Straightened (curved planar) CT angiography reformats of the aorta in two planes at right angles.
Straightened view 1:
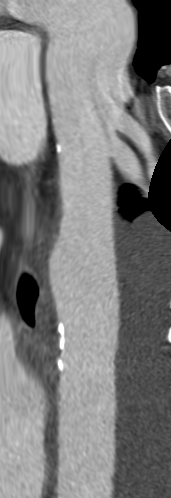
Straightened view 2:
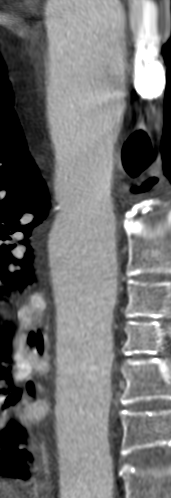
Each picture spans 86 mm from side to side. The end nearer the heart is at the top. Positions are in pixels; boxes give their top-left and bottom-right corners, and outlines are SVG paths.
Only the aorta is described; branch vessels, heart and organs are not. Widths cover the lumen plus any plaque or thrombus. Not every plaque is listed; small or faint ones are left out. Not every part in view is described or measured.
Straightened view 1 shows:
Aorta from the ascending part to the descending thoracic part x1=36 y1=0 x2=134 y2=497: mildly dilated in the ascending part and in the descending part, up to about 42 mm wide on this picture. Non-calcified plaque or thrombus: (x=56, y=374); (x=58, y=355). Calcified plaque: (x=59, y=148); (x=60, y=364); (x=61, y=328).
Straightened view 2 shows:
Aorta from the ascending part to the descending thoracic part x1=44 y1=0 x2=126 y2=497: mildly dilated in the ascending part and in the descending part, up to about 40 mm wide on this picture. Non-calcified plaque or thrombus: (x=111, y=422); (x=113, y=373).
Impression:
Mild dilatation of the ascending aorta and descending aorta. Atherosclerosis, with calcified and non-calcified wall material.